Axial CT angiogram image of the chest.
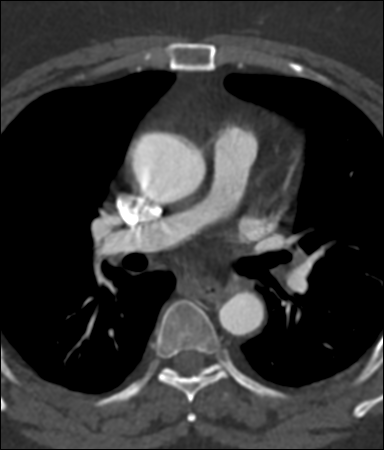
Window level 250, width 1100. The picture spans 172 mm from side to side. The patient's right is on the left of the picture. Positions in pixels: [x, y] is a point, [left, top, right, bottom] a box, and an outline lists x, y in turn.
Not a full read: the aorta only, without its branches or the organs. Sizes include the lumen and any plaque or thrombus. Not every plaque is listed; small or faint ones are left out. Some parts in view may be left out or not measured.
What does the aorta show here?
Ascending aorta: outline [152, 132, 177, 135, 187, 140, 203, 158, 204, 173, 200, 183, 193, 192, 179, 200, 155, 203, 140, 194, 140, 187, 132, 170, 131, 150, 144, 134]
- finding: no aneurysm, dissection or stenosis
- size: measuring 34 by 32 mm
Descending thoracic aorta: outline [237, 293, 252, 294, 263, 308, 260, 324, 249, 332, 232, 333, 219, 320, 219, 309]
- finding: single lumen, without aneurysm or stenosis
- size: 20 x 18 mm